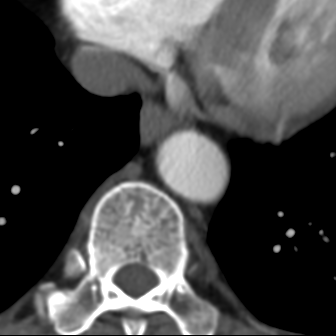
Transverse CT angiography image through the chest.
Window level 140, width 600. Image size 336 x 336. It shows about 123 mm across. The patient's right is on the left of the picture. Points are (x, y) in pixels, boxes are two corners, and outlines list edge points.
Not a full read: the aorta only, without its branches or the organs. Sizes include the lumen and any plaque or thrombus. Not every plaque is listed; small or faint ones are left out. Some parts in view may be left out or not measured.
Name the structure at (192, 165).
Contrast-filled lumen of the descending aorta.
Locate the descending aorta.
Outline (183, 131) (193, 131) (211, 142) (224, 161) (222, 187) (209, 200) (183, 196) (165, 181) (159, 170) (161, 146) (172, 135).
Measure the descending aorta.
Short axis about 22 mm (oblique cut).
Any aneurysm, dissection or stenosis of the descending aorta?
Not aneurysmal, dissected or narrowed.
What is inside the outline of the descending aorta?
Contrast-filled lumen: near 290 HU.